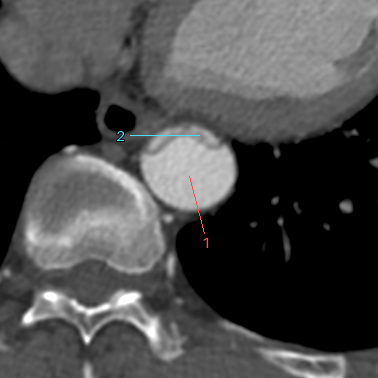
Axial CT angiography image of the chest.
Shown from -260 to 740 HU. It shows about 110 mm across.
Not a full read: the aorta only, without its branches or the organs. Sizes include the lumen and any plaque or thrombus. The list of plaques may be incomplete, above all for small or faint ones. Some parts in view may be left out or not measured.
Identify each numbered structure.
1. False lumen of the descending thoracic aorta.
2. True lumen of the descending thoracic aorta.
Dissection of the descending thoracic aorta.